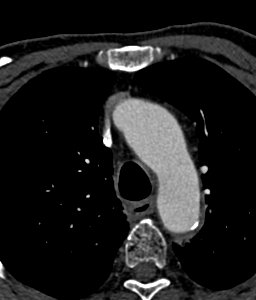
Axial CT angiography image of the upper chest.
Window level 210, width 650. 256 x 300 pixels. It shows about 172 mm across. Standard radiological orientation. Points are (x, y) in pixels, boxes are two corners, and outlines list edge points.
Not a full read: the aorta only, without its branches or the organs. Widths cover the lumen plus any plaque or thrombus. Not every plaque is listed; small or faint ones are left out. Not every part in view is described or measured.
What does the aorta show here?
Aortic arch: outline (128, 99) (140, 100) (163, 108) (176, 121) (181, 131) (185, 149) (196, 173) (199, 193) (198, 209) (200, 221) (196, 229) (189, 234) (175, 234) (164, 224) (158, 208) (160, 187) (158, 175) (136, 153) (127, 141) (123, 131) (114, 122) (114, 116) (120, 105)
- finding: no aneurysm, dissection or stenosis
- size: cut lengthwise, about 34 mm wide
- calcified plaque: (195, 225)